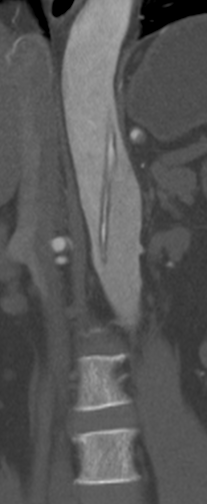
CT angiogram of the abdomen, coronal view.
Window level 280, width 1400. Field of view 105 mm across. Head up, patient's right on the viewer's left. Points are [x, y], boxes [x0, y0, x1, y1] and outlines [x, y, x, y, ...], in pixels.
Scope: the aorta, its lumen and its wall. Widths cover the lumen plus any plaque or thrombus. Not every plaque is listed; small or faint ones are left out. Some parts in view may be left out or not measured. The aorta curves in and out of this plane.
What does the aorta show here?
Aorta from the descending thoracic part to the abdominal part [62, 0, 143, 323]: dissection, with two lumens, up to about 30 mm wide on this picture. True lumen: outline [104, 211, 110, 214, 109, 233, 105, 235, 104, 242, 101, 244, 99, 226, 102, 224]; outline [109, 127, 114, 131, 112, 133, 113, 146, 117, 165, 113, 183, 107, 189, 108, 192, 113, 191, 112, 196, 108, 196, 112, 201, 104, 206, 101, 200, 105, 192, 100, 183, 104, 174, 108, 172, 103, 170, 105, 166, 103, 161, 108, 152, 106, 144]. False lumen: [91, 65], about 370 HU.